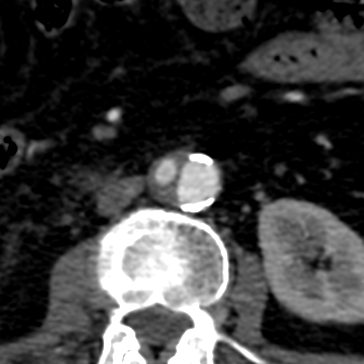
Axial CT angiography image of the abdomen.
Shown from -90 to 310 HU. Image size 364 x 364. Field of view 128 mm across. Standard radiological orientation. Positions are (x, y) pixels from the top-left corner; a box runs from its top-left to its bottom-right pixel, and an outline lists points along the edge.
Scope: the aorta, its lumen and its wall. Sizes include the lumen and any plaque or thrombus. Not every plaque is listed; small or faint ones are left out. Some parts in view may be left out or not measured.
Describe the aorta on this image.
Abdominal aorta: (149, 153)-(218, 211)
- finding: dissection
- size: 26 x 21 mm
- true lumen: outline (188, 162) (214, 166) (218, 171) (218, 190) (208, 192) (204, 200) (177, 199) (177, 193) (183, 192) (182, 187) (177, 187) (177, 182) (181, 169), on the left side
- false lumen: outline (164, 159) (172, 159) (176, 171) (170, 181) (162, 184) (156, 180) (155, 174), on the right anterior side, near 190 HU
- non-calcified plaque or thrombus: outline (150, 176) (162, 185) (176, 181) (176, 204) (161, 200) (152, 191), on the right posterior side; (180, 160), on the anterior side
- calcified plaque: (195, 208), along the left posterior wall; (206, 159), on the left anterior side